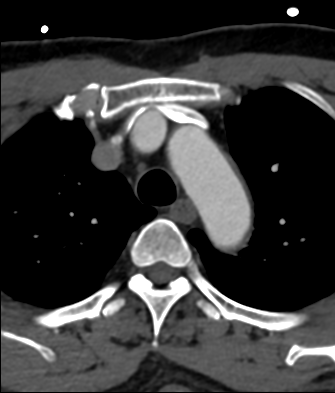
Transverse CT angiogram image through the upper chest.
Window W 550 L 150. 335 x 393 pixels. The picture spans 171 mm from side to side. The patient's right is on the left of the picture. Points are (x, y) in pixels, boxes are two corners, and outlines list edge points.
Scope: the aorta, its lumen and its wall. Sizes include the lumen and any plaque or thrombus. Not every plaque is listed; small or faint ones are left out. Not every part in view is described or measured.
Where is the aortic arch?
Outline (191, 124) (201, 127) (215, 147) (219, 151) (226, 152) (232, 158) (249, 191) (252, 201) (251, 233) (248, 243) (235, 252) (223, 252) (216, 245) (198, 207) (173, 167) (169, 143) (182, 127).
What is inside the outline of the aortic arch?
Patent lumen: near 250 HU. Non-calcified plaque or thrombus: outline (223, 152) (232, 158) (240, 172) (251, 197) (251, 206) (248, 204) (241, 183) (225, 160); outline (248, 227) (251, 228) (251, 233) (248, 243) (243, 248) (237, 249) (235, 252) (223, 252) (218, 247) (219, 245) (235, 245).
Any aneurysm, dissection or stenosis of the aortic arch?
Not aneurysmal, dissected or narrowed.
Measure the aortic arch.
Seen along its length, about 28 mm in width.